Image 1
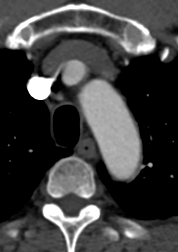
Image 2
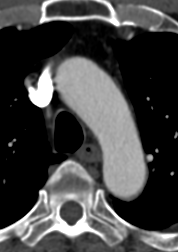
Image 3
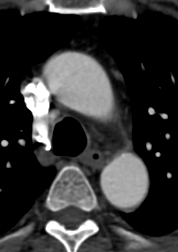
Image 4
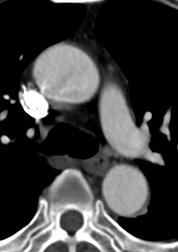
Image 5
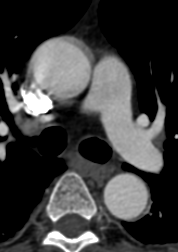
Axial CT angiogram series of the aorta from top to bottom.
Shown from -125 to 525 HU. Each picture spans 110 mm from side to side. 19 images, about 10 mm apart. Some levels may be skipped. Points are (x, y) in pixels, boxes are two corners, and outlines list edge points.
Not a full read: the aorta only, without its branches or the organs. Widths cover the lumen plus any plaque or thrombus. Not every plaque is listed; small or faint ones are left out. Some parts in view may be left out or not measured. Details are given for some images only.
Image 4. Ascending aorta outline (56, 45) (67, 45) (80, 50) (88, 56) (94, 65) (98, 74) (98, 83) (94, 92) (87, 99) (77, 102) (58, 101) (48, 98) (43, 93) (34, 74) (35, 64) (44, 52): borderline calibre; not dissected or narrowed, about 35 mm wide, cut at a slant. Descending thoracic aorta outline (116, 165) (125, 165) (137, 169) (145, 180) (147, 188) (146, 197) (140, 207) (132, 214) (121, 214) (114, 211) (109, 206) (103, 194) (104, 179): not aneurysmal, dissected or narrowed, diameter about 29 mm.
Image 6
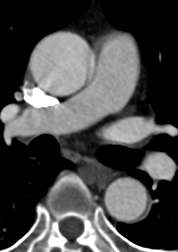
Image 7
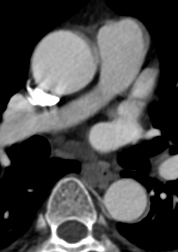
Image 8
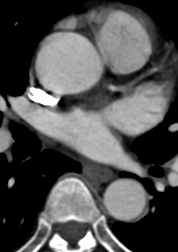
Image 8. Proximal ascending aorta outline (57, 33) (74, 33) (84, 37) (99, 55) (101, 64) (100, 74) (98, 79) (88, 88) (79, 92) (57, 94) (47, 89) (40, 81) (36, 69) (38, 53) (46, 42) (46, 39): borderline in width, below aneurysm size; no dissection or stenosis, diameter about 39 mm. Descending thoracic aorta outline (118, 180) (131, 180) (138, 184) (143, 191) (145, 203) (141, 211) (134, 217) (118, 218) (104, 204) (106, 191) (113, 182): not aneurysmal, dissected or narrowed, measuring 26 by 24 mm.
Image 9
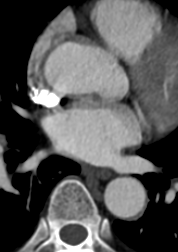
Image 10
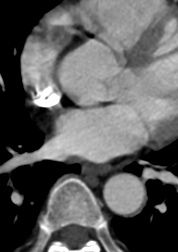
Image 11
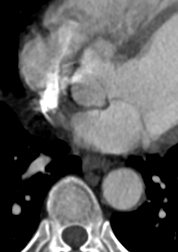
Image 9. Proximal ascending aorta outline (66, 42) (75, 42) (80, 45) (114, 53) (116, 55) (116, 63) (125, 74) (124, 82) (121, 85) (105, 90) (82, 92) (80, 94) (75, 94) (74, 92) (65, 94) (55, 90) (45, 75) (45, 65) (49, 55) (58, 46): no dissection or stenosis seen; the true width is hard to judge on this cut, short axis about 32 mm (oblique cut). Descending thoracic aorta outline (117, 178) (135, 179) (143, 190) (143, 205) (133, 215) (119, 216) (112, 212) (105, 203) (105, 190): single lumen, without aneurysm or stenosis, about 25 mm across.
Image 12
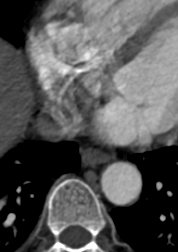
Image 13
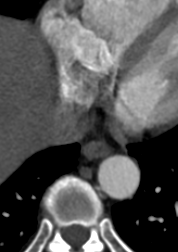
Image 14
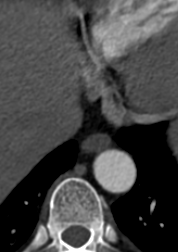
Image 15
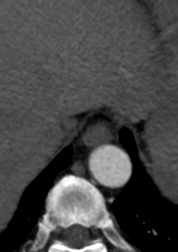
Image 12. Descending thoracic aorta outline (115, 163) (130, 165) (136, 170) (140, 178) (140, 188) (137, 194) (125, 203) (113, 202) (105, 194) (102, 187) (104, 172): no aneurysm, dissection or stenosis, 25 x 24 mm.
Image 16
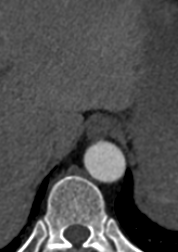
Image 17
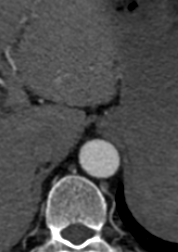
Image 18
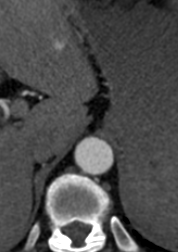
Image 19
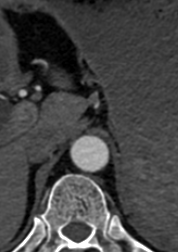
Image 16. Descending thoracic aorta outline (98, 142) (113, 144) (123, 155) (123, 172) (113, 180) (101, 180) (94, 177) (85, 164) (87, 151): not aneurysmal, dissected or narrowed, measuring 26 by 23 mm.
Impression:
Borderline calibre of the ascending aorta, seen from images 4 to 8. No dissection or stenosis on these images.